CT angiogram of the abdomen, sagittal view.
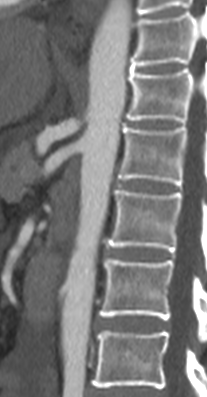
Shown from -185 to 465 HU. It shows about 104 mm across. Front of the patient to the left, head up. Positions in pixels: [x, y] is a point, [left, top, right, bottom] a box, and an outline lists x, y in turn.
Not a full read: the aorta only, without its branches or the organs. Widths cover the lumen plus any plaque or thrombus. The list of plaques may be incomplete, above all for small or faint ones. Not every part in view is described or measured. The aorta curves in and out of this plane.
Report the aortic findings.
Aorta from the descending thoracic part to the abdominal part outline [113, 0, 125, 0, 129, 12, 124, 104, 117, 124, 118, 140, 104, 218, 95, 246, 84, 373, 65, 374, 62, 344, 65, 283, 81, 224, 83, 153, 79, 151, 79, 141, 88, 125, 86, 115, 90, 104, 93, 45]: normal, up to about 18 mm wide on this picture.